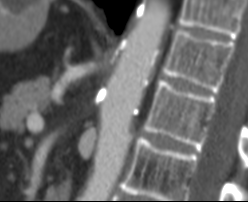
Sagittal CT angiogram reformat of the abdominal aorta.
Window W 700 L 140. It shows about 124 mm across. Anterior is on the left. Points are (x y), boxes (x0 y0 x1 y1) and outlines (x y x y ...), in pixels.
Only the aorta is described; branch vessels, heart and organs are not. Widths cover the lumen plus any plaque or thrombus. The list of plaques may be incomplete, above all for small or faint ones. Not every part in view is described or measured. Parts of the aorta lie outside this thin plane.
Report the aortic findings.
Aorta from the descending thoracic part to the abdominal part: outline (142 4 158 4 165 10 165 21 138 111 130 117 122 164 105 200 76 200 85 196 96 171 102 124 102 105 96 94 115 73 118 60 109 58 136 28 137 8)
- finding: no aneurysm, dissection or stenosis
- size: up to about 18 mm wide on this picture
- calcified plaque: (101 94); (123 44); (135 111); (140 11); (145 82)